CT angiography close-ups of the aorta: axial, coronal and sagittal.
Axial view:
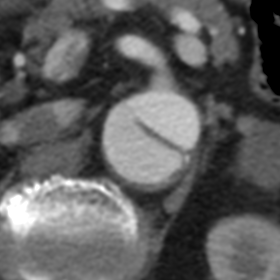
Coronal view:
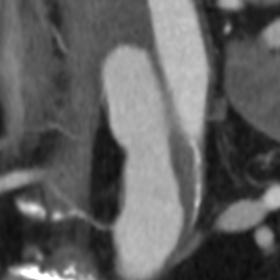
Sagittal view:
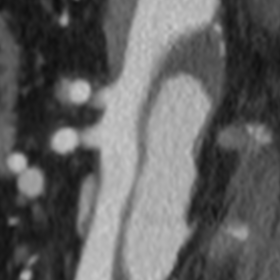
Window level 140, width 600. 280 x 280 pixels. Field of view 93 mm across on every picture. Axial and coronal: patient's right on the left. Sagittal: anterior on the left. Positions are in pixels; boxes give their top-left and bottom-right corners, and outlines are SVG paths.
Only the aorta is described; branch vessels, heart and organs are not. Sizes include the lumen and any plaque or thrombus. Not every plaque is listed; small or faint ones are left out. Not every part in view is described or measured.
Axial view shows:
Aorta x1=104 y1=92 x2=198 y2=181: dissection, measuring 33 by 29 mm. True lumen: outline M146 92H174L196 110L198 134L191 147L183 149L169 141L123 105L126 100Z, along the left anterior wall. False lumen: (x=136, y=154), along the right posterior wall, near 240 HU.
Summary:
Dissection of the aorta.